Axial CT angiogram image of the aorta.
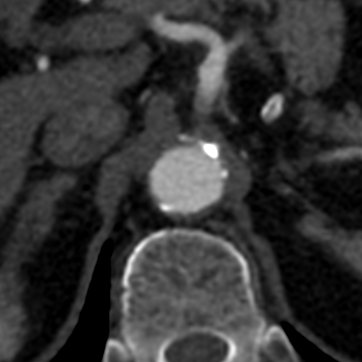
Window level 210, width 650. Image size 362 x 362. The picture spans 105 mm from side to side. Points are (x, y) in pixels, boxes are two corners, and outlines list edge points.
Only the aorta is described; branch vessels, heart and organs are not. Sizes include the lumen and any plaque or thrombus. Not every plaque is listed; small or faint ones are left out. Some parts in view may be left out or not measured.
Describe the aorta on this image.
Aorta outline (182, 136) (205, 136) (220, 148) (224, 159) (222, 188) (201, 209) (161, 213) (152, 190) (152, 169): single lumen, without aneurysm or stenosis, about 20 mm wide, cut at a slant. Patent lumen: about 300 HU. Calcified plaque: (165, 207), along the right posterior wall; (211, 151), on the left anterior side.